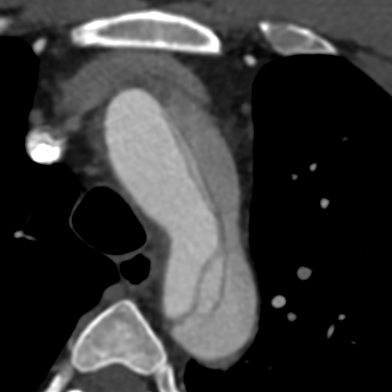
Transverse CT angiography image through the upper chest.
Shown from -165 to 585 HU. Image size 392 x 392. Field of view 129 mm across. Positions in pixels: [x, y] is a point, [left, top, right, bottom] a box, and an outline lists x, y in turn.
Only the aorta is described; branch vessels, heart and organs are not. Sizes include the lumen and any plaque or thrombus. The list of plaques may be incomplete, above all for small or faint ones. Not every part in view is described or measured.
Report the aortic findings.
[{"segment": "aortic arch", "location": "outline [140, 76, 161, 76, 184, 86, 204, 123, 225, 144, 235, 170, 241, 215, 233, 238, 253, 288, 253, 316, 247, 338, 222, 357, 204, 359, 175, 338, 165, 314, 171, 238, 130, 195, 101, 146, 99, 117, 105, 101, 118, 86]", "finding": "partly dissected", "size": "cut lengthwise, about 34 mm wide", "true lumen": "outline [132, 88, 156, 100, 174, 122, 196, 160, 219, 226, 219, 242, 227, 256, 227, 291, 214, 310, 194, 320, 169, 318, 165, 314, 165, 274, 171, 256, 171, 238, 130, 195, 109, 160, 105, 142, 107, 107, 120, 92, 129, 92]", "false lumen": "outline [232, 250, 241, 256, 245, 264, 241, 272, 247, 275, 253, 288, 251, 326, 247, 338, 235, 350, 222, 357, 206, 359, 177, 340, 173, 329, 183, 321, 208, 315, 220, 305, 228, 291, 228, 254], near 270 HU"}]